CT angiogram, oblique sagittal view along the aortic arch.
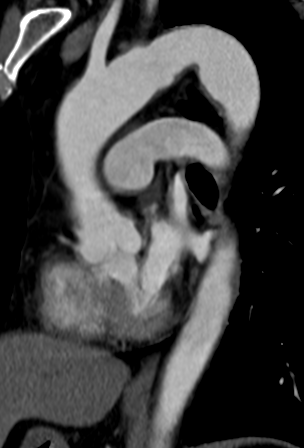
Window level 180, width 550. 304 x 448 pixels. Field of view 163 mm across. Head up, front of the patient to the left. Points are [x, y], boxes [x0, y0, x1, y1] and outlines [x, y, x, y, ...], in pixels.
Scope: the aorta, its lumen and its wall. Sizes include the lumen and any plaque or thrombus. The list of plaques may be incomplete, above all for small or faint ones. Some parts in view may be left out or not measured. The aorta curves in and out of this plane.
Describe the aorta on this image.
Aorta from the ascending part to the descending thoracic part [58, 27, 259, 261]: single lumen, without dissection or stenosis; this cut does not show the true width, greatest width here about 31 mm. Non-calcified wall material: outline [219, 103, 223, 104, 226, 109, 232, 125, 227, 124, 217, 108]; outline [232, 128, 237, 131, 241, 129, 249, 129, 250, 131, 246, 138, 231, 139, 227, 132].
Descending aorta outline [228, 230, 234, 230, 239, 237, 234, 242, 239, 244, 239, 288, 229, 293, 211, 349, 186, 393, 176, 419, 165, 433, 163, 430, 161, 447, 160, 443, 158, 447, 161, 439, 158, 413, 168, 365, 195, 314, 201, 286, 221, 246, 218, 244, 220, 236]: not aneurysmal, dissected or narrowed, cut off-center by this plane. Non-calcified wall material: [228, 239].